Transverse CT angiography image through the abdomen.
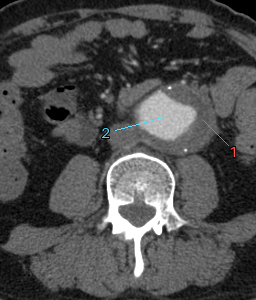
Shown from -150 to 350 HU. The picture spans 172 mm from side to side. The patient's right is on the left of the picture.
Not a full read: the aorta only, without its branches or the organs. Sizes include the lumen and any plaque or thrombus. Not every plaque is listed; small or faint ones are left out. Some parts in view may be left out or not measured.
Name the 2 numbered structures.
1. Non-calcified wall material in the abdominal aorta.
2. Contrast-filled lumen of the abdominal aorta.
Aneurysm of the abdominal aorta. Calcified plaque and non-calcified plaque or thrombus.